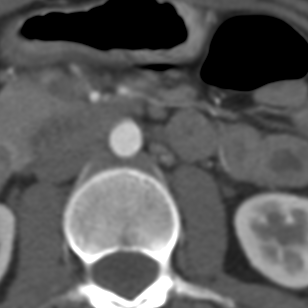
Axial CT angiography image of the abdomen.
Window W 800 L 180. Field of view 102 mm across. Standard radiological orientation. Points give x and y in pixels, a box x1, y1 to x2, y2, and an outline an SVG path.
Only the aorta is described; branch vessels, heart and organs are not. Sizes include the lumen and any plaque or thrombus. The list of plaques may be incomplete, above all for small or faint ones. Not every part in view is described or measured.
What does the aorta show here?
[{"segment": "abdominal aorta", "location": "x1=110 y1=121 x2=140 y2=156", "finding": "unremarkable", "size": "measuring 12 by 10 mm"}]